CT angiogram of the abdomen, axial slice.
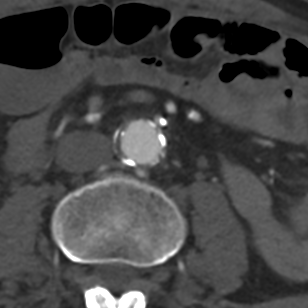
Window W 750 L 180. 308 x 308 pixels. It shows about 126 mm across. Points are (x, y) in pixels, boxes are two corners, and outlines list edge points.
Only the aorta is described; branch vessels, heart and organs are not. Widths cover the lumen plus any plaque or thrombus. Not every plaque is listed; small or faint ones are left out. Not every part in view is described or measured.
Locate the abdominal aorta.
Outline (144, 120) (160, 120) (164, 124) (164, 150) (160, 160) (154, 165) (126, 167) (112, 151) (114, 133) (124, 122).
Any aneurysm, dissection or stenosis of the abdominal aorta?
Not aneurysmal, dissected or narrowed.
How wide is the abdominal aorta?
Measuring 23 by 20 mm.
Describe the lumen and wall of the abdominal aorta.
Lumen: outline (145, 121) (157, 130) (156, 140) (162, 150) (149, 162) (140, 163) (127, 157) (120, 140) (132, 122). Non-calcified wall material: (117, 149), on the right side; (125, 126), on the right anterior side. Calcified plaque: (130, 162), on the right posterior side; (162, 122), on the left anterior side; (162, 138), on the left anterior side.